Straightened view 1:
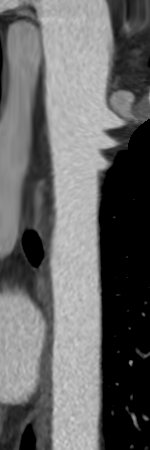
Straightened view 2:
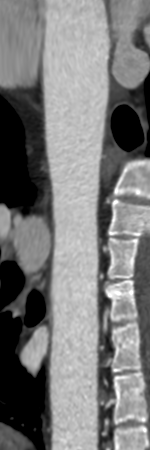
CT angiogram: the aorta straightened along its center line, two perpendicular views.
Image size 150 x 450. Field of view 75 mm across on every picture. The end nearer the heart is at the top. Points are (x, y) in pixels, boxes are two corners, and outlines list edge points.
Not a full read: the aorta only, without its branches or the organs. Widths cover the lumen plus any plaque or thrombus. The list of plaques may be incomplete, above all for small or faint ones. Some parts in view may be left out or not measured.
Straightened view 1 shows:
Aorta from the ascending part to the descending thoracic part outline (32, 0) (104, 0) (110, 21) (112, 45) (105, 104) (123, 122) (104, 130) (115, 144) (99, 149) (107, 165) (96, 173) (100, 301) (97, 449) (52, 447) (55, 318) (50, 260) (56, 216) (55, 181) (45, 100) (42, 25): single lumen, without aneurysm or stenosis, greatest width here about 34 mm.
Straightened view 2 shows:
Aorta from the ascending part to the descending thoracic part outline (44, 0) (102, 0) (108, 26) (109, 49) (106, 61) (108, 90) (101, 157) (98, 164) (99, 180) (95, 213) (98, 320) (96, 344) (97, 449) (52, 449) (50, 359) (54, 320) (51, 282) (53, 279) (55, 220) (52, 179) (45, 138) (42, 52) (45, 20) (41, 12): single lumen, without aneurysm or stenosis, up to about 32 mm wide on this picture.
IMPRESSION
No aneurysm, dissection or stenosis here.